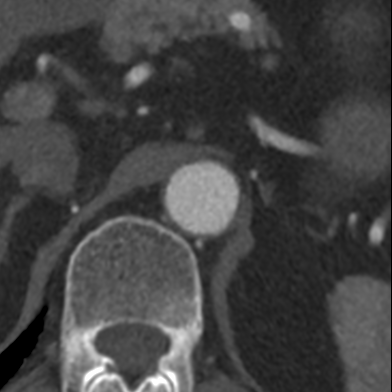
Axial CT angiography image of the aorta.
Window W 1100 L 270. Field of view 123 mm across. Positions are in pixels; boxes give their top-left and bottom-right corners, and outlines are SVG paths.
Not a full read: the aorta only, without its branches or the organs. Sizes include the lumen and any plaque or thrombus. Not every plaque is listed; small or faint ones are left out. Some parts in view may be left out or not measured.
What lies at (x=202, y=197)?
Lumen of the aorta.
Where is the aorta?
x1=167 y1=163 x2=239 y2=233.
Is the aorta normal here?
Single lumen, without aneurysm or stenosis.
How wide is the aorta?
Measuring 24 by 22 mm.
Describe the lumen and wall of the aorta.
Lumen: about 410 HU.